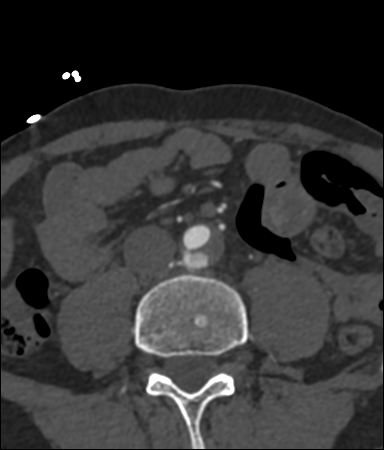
Transverse CT angiogram image through the abdomen.
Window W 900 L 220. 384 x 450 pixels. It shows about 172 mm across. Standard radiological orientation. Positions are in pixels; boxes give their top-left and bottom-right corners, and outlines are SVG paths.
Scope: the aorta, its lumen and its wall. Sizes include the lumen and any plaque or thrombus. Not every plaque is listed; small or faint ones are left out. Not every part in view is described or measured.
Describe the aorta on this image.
Abdominal aorta: x1=182 y1=225 x2=224 y2=267
- finding: dissected segment
- size: about 19 mm across
- true lumen: outline M200 225L209 230L206 242L195 248H188L184 240L185 234L191 228Z, along the right anterior wall, about 420 HU
- non-calcified plaque or thrombus: (x=208, y=254), along the left posterior wall, about 100 HU